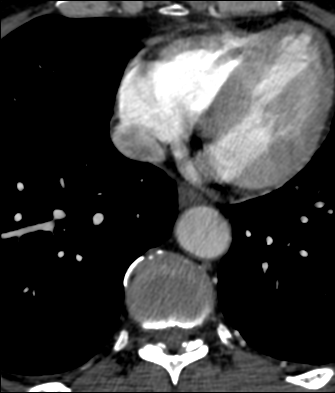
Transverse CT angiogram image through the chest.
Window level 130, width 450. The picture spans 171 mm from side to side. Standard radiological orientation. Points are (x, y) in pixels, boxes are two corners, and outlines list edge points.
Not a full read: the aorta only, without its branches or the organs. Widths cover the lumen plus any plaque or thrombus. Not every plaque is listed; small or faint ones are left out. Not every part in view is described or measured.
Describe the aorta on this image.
[{"segment": "descending aorta", "location": "outline (199, 207) (206, 207) (214, 212) (216, 221) (222, 224) (227, 232) (226, 245) (214, 256) (201, 256) (191, 252) (181, 244) (179, 239) (179, 223) (190, 210)", "finding": "single lumen, without aneurysm or stenosis", "size": "measuring 27 by 23 mm"}]